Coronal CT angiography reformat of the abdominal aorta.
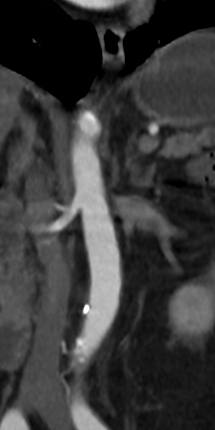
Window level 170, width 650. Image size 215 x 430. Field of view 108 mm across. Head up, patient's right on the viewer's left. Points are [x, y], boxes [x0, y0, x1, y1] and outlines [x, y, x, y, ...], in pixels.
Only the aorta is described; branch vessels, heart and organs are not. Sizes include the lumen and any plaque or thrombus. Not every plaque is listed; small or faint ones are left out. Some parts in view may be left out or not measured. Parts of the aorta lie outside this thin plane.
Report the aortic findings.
Abdominal aorta outline [78, 142, 88, 142, 94, 150, 101, 179, 102, 197, 112, 226, 119, 264, 116, 308, 104, 333, 84, 361, 78, 360, 76, 341, 84, 334, 86, 326, 87, 316, 84, 311, 90, 302, 92, 266, 82, 208, 77, 206, 75, 200, 74, 150]: not aneurysmal, dissected or narrowed, cut off-center by this plane. Wall calcification: [80, 342]; [86, 308].